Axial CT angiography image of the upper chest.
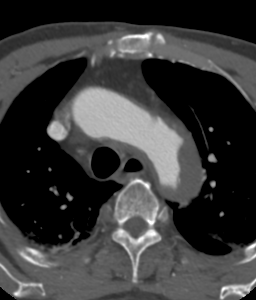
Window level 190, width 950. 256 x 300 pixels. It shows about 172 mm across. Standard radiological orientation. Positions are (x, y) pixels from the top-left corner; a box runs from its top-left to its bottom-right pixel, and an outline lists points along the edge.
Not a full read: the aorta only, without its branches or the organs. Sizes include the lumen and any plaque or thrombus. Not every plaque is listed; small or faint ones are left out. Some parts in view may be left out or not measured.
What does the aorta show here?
Aortic arch: outline (89, 88) (100, 88) (116, 93) (148, 113) (163, 111) (177, 119) (187, 129) (199, 158) (200, 188) (193, 198) (177, 201) (165, 197) (145, 160) (136, 151) (121, 147) (107, 137) (97, 137) (83, 143) (74, 136) (75, 120) (72, 107) (76, 97)
- finding: wall partly thickened by non-enhancing material
- size: cut lengthwise, about 35 mm wide
- patent lumen: outline (89, 88) (105, 89) (122, 96) (151, 117) (158, 117) (182, 139) (176, 152) (179, 171) (174, 177) (174, 187) (160, 182) (153, 162) (140, 148) (144, 140) (140, 139) (135, 146) (108, 136) (93, 137) (81, 128) (74, 119) (72, 107) (76, 97), about 390 HU
- wall thickening: outline (76, 124) (87, 135) (94, 139) (87, 143) (80, 142) (73, 133); outline (113, 140) (127, 143) (143, 151) (152, 162) (158, 179) (155, 178) (146, 160) (138, 152) (129, 147) (121, 147) (115, 144); outline (153, 111) (163, 111) (177, 119) (187, 129) (195, 145) (199, 158) (200, 188) (197, 194) (187, 201) (171, 200) (165, 197) (158, 187) (159, 182) (174, 188) (182, 180) (177, 152) (183, 139) (164, 122) (166, 120) (163, 114) (156, 112) (155, 117) (151, 116) (150, 113)